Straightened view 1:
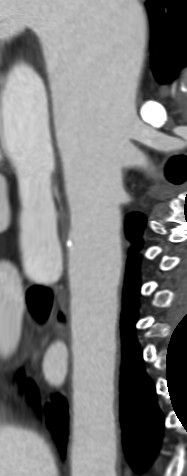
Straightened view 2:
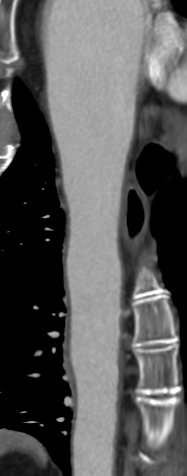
CT angiography: the aorta straightened along its center line, two perpendicular views.
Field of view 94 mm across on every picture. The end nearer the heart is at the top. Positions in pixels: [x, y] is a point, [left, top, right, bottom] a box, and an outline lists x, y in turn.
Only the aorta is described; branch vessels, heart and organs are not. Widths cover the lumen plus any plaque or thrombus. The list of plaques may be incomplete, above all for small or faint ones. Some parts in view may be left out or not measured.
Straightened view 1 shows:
Aorta from the ascending part to the arch: outline [52, 0, 138, 2, 144, 19, 144, 47, 134, 110, 154, 129, 147, 144, 134, 138, 130, 142, 142, 156, 140, 162, 120, 169, 121, 187, 128, 199, 117, 206, 119, 230, 85, 237, 67, 252, 71, 204, 50, 78, 40, 36, 22, 23]
- finding: aneurysmal dilatation
- size: greatest width here about 48 mm
- wall calcification: [69, 245]
Aorta from the arch to the descending thoracic part: outline [112, 231, 119, 233, 121, 251, 114, 323, 114, 347, 118, 355, 115, 422, 119, 429, 114, 450, 115, 474, 72, 475, 74, 357, 68, 252, 71, 246, 85, 238]
- finding: not aneurysmal, dissected or narrowed
- size: greatest width here about 26 mm
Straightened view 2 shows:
Aorta from the ascending part to the arch: outline [54, 0, 143, 0, 145, 3, 148, 22, 142, 25, 141, 53, 134, 88, 132, 131, 119, 190, 115, 227, 116, 244, 97, 235, 71, 229, 71, 210, 63, 182, 63, 164, 54, 131, 47, 88, 49, 85, 45, 52, 46, 30, 48, 14]
- finding: aneurysmal
- size: up to about 47 mm wide on this picture
Aorta from the arch to the descending thoracic part: outline [71, 230, 105, 239, 114, 243, 117, 250, 119, 334, 111, 475, 75, 475, 71, 425, 74, 396, 64, 355]
- finding: single lumen, without aneurysm or stenosis
- size: up to about 26 mm wide on this picture
- non-calcified wall material: [72, 380]; [74, 419]
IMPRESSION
Aneurysm of the ascending aorta and aortic arch. Calcified and non-calcified wall material.